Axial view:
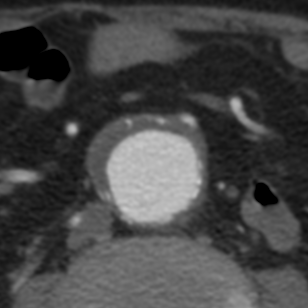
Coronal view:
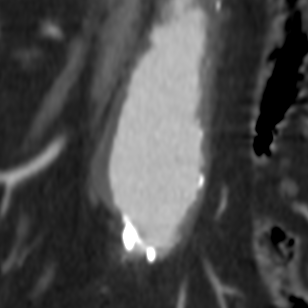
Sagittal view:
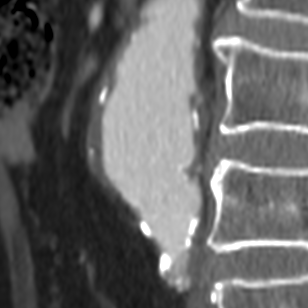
CT angiogram close-ups of the aorta: axial, coronal and sagittal.
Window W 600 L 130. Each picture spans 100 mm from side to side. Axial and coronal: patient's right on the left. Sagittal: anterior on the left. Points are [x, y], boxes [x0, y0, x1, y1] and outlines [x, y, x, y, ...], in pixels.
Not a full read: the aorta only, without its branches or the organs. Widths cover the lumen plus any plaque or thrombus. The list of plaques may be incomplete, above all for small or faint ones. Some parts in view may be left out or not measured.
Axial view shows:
Abdominal aorta [89, 113, 210, 229]: aneurysmal, diameter about 38 mm. Lumen: outline [141, 131, 166, 131, 185, 137, 196, 153, 198, 194, 167, 221, 125, 219, 110, 190, 106, 169, 112, 152, 123, 139], near 260 HU. Non-calcified wall material: outline [135, 113, 154, 115, 153, 122, 163, 125, 163, 129, 141, 130, 123, 138, 107, 160, 105, 171, 109, 187, 98, 193, 89, 171, 93, 144, 116, 119, 131, 129, 136, 124, 132, 119], on the right anterior side; outline [169, 117, 187, 123, 202, 138, 210, 160, 208, 175, 199, 173, 193, 144, 185, 136, 166, 130], on the left anterior side; outline [189, 204, 195, 204, 196, 208, 183, 221, 169, 225, 172, 215, 185, 210], on the left posterior side.
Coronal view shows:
Abdominal aorta [136, 0, 220, 72]: single lumen, without aneurysm or stenosis, cut off-center by this plane. Lumen: [179, 43]. Non-calcified wall material: [210, 18].
Abdominal aorta [91, 69, 214, 258]: aneurysmal dilatation, greatest width here about 36 mm. Lumen: [156, 161]. Non-calcified wall material: [102, 176]; [207, 88]. Calcified plaque: [128, 234]; [150, 255].
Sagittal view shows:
Abdominal aorta [130, 0, 200, 46]: single lumen, without aneurysm or stenosis, cut off-center by this plane.
Abdominal aorta [85, 44, 204, 233]: aneurysm, up to about 37 mm wide on this picture. Non-calcified wall material: [95, 142]; [110, 80]. Calcified plaque: [102, 96]; [145, 229]; [193, 224].
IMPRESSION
Aneurysm of the abdominal aorta. Calcified and non-calcified wall material.